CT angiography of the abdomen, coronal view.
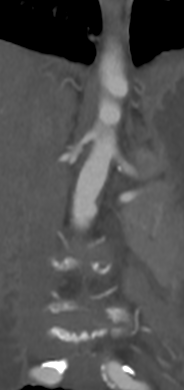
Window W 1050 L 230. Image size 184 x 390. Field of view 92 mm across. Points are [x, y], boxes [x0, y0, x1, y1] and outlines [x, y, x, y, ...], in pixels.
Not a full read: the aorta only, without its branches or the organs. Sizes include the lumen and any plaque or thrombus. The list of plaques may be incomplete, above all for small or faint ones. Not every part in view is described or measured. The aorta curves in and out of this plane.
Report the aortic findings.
Aorta from the diaphragm to the abdominal part outline [112, 51, 117, 52, 116, 58, 126, 81, 126, 93, 114, 102, 120, 117, 109, 126, 116, 152, 107, 165, 103, 183, 94, 199, 95, 213, 86, 225, 78, 225, 74, 220, 76, 187, 95, 145, 88, 134, 99, 123, 103, 99, 112, 98, 102, 80, 104, 57]: single lumen, without aneurysm or stenosis, cut off-center by this plane.